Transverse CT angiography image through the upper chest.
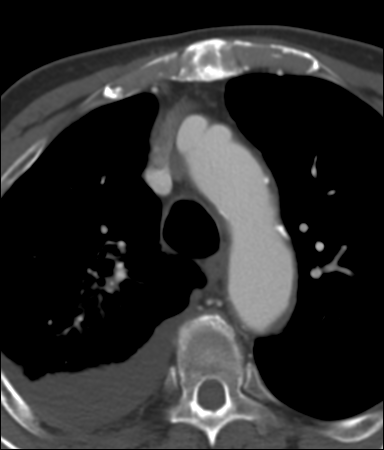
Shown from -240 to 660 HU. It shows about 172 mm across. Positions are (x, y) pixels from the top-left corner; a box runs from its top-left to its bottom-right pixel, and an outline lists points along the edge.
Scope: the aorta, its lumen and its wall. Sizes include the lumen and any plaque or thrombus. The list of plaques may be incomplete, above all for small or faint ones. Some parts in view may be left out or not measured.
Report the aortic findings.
Aortic arch outline (206, 126) (224, 126) (247, 140) (275, 183) (275, 213) (285, 229) (285, 241) (293, 258) (294, 289) (288, 322) (270, 335) (247, 330) (231, 312) (228, 285) (233, 233) (209, 197) (186, 176) (186, 158) (177, 140): single lumen, without aneurysm or stenosis, seen along its length, about 29 mm in width. Non-calcified plaque or thrombus: outline (231, 135) (247, 140) (252, 145) (255, 156) (232, 141); outline (271, 181) (276, 187) (276, 206) (272, 205) (267, 188); outline (288, 305) (291, 305) (291, 314) (285, 326) (278, 332) (261, 335). Calcified plaque: (265, 180); (280, 228).